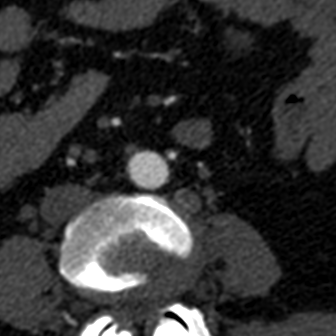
Axial CT angiogram image of the abdomen.
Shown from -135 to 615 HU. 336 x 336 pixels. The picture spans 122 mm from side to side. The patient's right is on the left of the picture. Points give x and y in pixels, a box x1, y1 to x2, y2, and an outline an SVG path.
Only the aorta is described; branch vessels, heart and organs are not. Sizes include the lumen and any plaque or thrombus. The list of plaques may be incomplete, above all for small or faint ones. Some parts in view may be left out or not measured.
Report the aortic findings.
Abdominal aorta outline M137 153H155L164 160L166 178L157 187H143L130 174V160Z: unremarkable, 14 x 13 mm. Lumen: about 370 HU.